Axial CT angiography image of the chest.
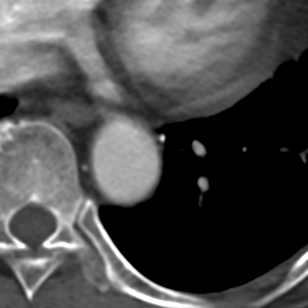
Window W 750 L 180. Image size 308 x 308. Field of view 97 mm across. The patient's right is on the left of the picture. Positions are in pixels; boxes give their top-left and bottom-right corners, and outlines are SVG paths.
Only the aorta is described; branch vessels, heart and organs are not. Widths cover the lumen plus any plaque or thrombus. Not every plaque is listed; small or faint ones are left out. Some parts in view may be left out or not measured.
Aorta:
Descending aorta outline M113 116H123L139 124L157 148V178L137 200H112L94 178L92 148L96 135Z: single lumen, without aneurysm or stenosis, about 21 mm wide, cut at a slant. Contrast-filled lumen: about 310 HU.
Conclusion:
No aneurysm, dissection or stenosis here.